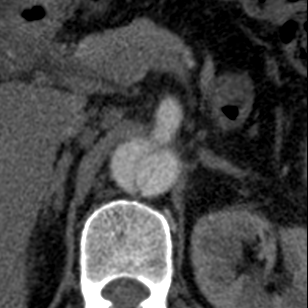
Axial CT angiography image of the aorta.
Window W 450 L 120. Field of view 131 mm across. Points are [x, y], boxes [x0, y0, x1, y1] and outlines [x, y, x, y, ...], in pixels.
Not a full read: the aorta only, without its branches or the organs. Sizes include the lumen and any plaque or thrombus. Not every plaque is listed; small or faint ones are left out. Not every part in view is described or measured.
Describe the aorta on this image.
Aorta [113, 137, 176, 194]: dissection, measuring 28 by 24 mm. True lumen: [163, 173], on the left posterior side, about 180 HU. False lumen: [124, 164], along the right wall, near 160 HU.